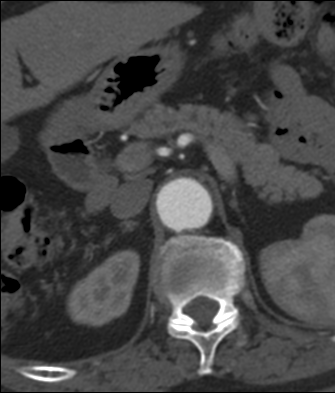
CT angiogram of the aorta, axial slice.
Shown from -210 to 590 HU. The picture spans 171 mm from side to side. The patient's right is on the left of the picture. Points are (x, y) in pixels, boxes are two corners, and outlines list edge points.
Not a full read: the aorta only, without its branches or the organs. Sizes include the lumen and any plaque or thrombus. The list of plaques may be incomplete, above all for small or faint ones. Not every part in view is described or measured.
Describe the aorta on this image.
Aorta: (156, 177)-(213, 231)
- finding: mild dilatation
- size: diameter about 29 mm